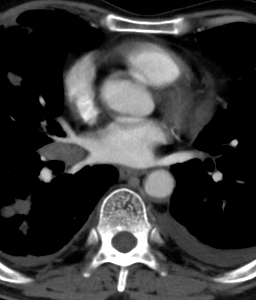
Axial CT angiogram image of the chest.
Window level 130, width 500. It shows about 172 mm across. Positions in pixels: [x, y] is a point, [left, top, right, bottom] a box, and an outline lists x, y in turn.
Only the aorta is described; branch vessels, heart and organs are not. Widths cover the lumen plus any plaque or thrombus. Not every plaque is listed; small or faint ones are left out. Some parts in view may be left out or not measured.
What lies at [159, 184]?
Lumen of the descending aorta.
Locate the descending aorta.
[145, 171, 171, 196].
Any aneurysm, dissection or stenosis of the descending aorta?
Not aneurysmal, dissected or narrowed.
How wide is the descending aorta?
Diameter about 18 mm.
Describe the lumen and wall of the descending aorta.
Lumen: near 210 HU.